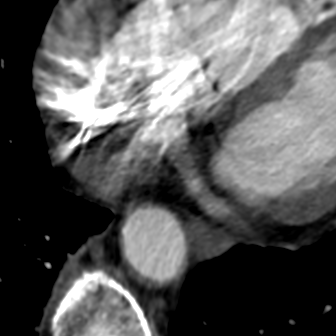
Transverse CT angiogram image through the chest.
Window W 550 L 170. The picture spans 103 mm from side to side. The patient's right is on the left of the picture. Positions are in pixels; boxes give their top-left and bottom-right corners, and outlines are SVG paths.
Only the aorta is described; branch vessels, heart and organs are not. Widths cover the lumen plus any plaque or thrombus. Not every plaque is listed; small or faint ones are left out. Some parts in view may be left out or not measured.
FINDINGS
Descending aorta outline M140 209L166 213L182 233L180 265L174 281L164 289L145 287L124 266V227Z: not aneurysmal, dissected or narrowed, about 18 mm wide, cut at a slant. Patent lumen: about 260 HU. Non-calcified plaque or thrombus: outline M127 259L145 277L173 282L164 289H149L127 271L124 266Z, on the posterior side.
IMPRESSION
No aneurysm, dissection or stenosis here. Atherosclerosis, with non-calcified plaque or thrombus.